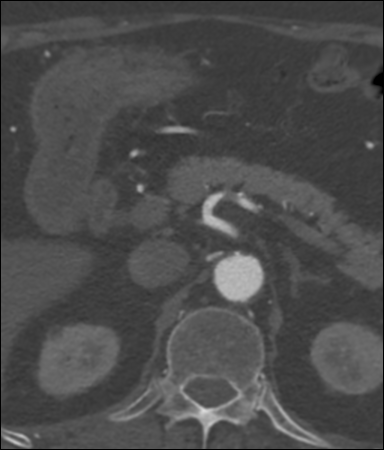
Transverse CT angiogram image through the aorta.
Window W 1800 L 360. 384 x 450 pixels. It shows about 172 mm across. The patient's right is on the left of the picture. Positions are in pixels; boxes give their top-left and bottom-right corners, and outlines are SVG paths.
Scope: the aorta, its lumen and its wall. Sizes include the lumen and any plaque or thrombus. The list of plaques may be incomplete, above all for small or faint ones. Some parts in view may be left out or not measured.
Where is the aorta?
x1=213 y1=252 x2=263 y2=303.
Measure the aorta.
Measuring 24 by 23 mm.
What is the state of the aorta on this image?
Not aneurysmal, dissected or narrowed.
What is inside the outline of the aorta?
Patent lumen: near 720 HU.